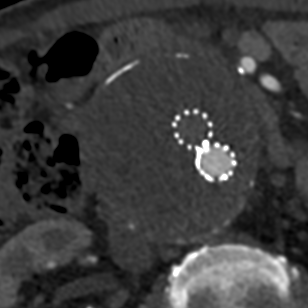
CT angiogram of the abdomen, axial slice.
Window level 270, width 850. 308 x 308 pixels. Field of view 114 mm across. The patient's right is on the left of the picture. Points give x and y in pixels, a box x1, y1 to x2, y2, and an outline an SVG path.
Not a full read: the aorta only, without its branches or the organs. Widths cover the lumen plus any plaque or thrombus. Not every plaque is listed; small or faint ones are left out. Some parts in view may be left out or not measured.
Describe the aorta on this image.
Abdominal aorta: outline M154 48H191L228 64H239L244 69V83L253 101L254 121L258 128V159L242 203L211 234L158 238L131 227L103 199L88 170L85 132L90 92L112 68Z
- finding: aneurysm
- size: diameter about 68 mm
- lumen: outline M215 147L219 153H224L225 165L222 172L211 176L198 169L199 159L208 148Z, on the left posterior side, near 380 HU
- non-calcified plaque or thrombus: (x=138, y=167), about 30 HU
- calcified plaque: (x=241, y=70), along the left anterior wall
A stent is in place; its struts show as bright spots around the lumen.